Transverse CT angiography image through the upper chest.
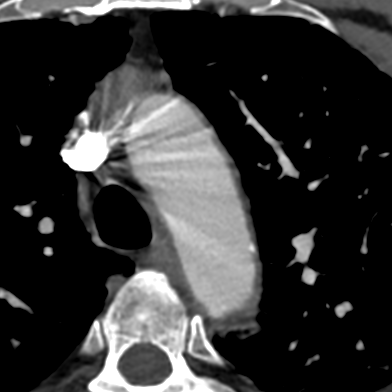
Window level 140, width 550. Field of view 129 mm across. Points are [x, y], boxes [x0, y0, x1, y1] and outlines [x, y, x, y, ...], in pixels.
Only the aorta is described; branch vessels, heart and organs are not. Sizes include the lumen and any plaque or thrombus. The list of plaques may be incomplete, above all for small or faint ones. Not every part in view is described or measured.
Findings:
Aortic arch outline [151, 96, 180, 98, 210, 132, 210, 141, 223, 155, 229, 170, 249, 241, 257, 248, 251, 292, 239, 306, 222, 314, 212, 314, 193, 293, 165, 216, 149, 186, 136, 173, 130, 157, 130, 119]: no aneurysm, dissection or stenosis, cut lengthwise, about 26 mm wide. Lumen: about 240 HU.
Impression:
No aneurysm, dissection or stenosis here.